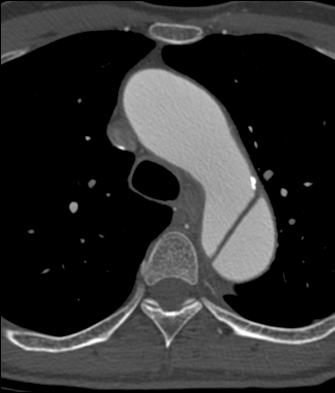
Transverse CT angiography image through the upper chest.
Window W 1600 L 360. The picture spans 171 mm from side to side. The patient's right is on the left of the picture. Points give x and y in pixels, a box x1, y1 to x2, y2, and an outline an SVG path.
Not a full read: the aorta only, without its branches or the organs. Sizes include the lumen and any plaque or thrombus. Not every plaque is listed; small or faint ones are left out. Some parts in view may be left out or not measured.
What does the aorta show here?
Aortic arch: outline M146 68L165 69L202 88L218 104L231 126L232 134L256 176L257 188L273 216L274 252L260 274L244 281H230L214 269L200 243L204 207L202 186L181 168L152 154L136 139L124 114L123 91L127 80Z
- finding: partly dissected
- size: cut lengthwise, about 42 mm wide
- true lumen: outline M146 68L165 69L174 73L178 84H182L179 75L190 89L198 92L202 88L208 94L205 97L220 107L252 171L248 177L253 198L227 228L210 258L200 243L202 186L188 172L147 150L124 114L127 80Z
- false lumen: outline M261 194L273 216L275 232L273 256L270 258L268 266L260 274L244 281H230L222 277L211 262L215 254L225 246V241Z, about 610 HU
- wall calcification: (x=253, y=181)